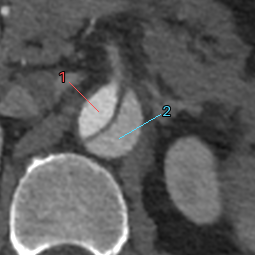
Transverse CT angiography image through the aorta.
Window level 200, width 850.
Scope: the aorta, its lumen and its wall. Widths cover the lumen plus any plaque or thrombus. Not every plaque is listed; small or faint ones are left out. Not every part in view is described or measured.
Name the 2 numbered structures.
1. True lumen of the aorta.
2. False lumen of the aorta.
Dissection of the aorta.